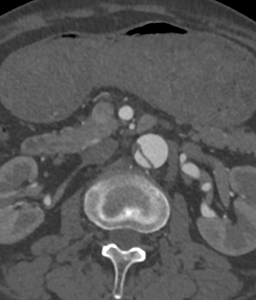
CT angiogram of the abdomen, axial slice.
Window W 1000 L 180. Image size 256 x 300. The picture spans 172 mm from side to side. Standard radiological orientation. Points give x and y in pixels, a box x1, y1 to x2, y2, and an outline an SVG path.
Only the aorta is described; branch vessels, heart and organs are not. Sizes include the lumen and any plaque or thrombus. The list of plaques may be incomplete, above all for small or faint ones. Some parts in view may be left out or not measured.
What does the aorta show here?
[{"segment": "abdominal aorta", "location": "x1=135 y1=134 x2=167 y2=167", "finding": "dissected, with a true and a false lumen", "size": "measuring 23 by 22 mm", "true lumen": "(x=140, y=160), on the right posterior side", "false lumen": "(x=154, y=148), near 370 HU"}]